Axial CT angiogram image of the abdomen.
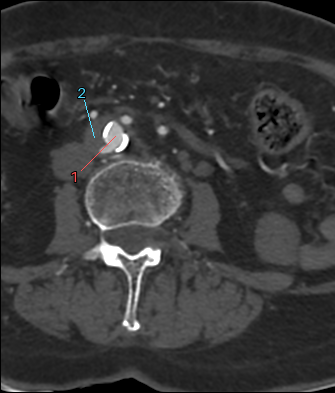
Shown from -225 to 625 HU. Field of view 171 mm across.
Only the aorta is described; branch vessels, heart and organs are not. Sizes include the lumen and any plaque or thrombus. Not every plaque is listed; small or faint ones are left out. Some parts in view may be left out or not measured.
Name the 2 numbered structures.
1. True lumen of the abdominal aorta.
2. False lumen of the abdominal aorta.
Dissection of the abdominal aorta.